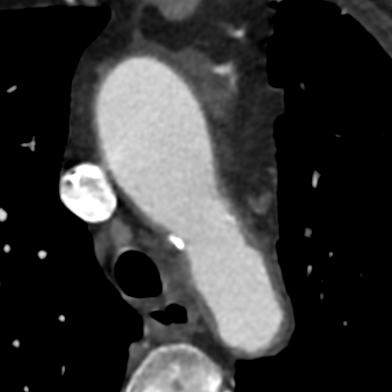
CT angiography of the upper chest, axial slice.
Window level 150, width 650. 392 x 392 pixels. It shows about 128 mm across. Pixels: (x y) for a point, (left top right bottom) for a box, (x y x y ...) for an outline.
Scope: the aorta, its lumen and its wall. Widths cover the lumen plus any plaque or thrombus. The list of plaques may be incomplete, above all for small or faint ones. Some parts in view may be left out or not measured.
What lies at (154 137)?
Patent lumen of the aortic arch.
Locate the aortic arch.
Outline (133 57 166 65 199 105 215 190 240 219 244 242 260 256 279 295 281 322 262 349 246 351 221 336 212 309 196 287 188 254 106 166 96 119 98 94 108 74).
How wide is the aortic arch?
Cut lengthwise, about 34 mm wide.
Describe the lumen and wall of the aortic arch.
Patent lumen: near 330 HU. Calcified plaque: (179 244).
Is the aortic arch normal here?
Not aneurysmal, dissected or narrowed.